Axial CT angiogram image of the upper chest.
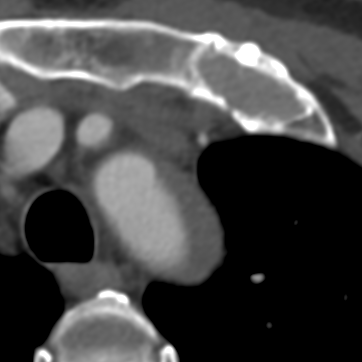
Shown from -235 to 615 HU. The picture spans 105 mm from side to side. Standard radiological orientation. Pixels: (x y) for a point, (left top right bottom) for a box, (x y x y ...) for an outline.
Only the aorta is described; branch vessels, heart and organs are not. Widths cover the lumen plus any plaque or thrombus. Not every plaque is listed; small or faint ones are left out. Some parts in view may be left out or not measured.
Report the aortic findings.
Aortic arch outline (123 153 141 157 163 155 209 197 223 225 223 252 206 276 169 276 141 257 118 232 97 199 95 176 114 155): no dissection or stenosis seen; the true width is hard to judge on this cut, about 27 mm wide, cut at a slant. Contrast-filled lumen: outline (123 153 140 155 151 162 156 179 177 209 184 232 184 252 176 262 153 262 141 257 123 239 97 199 97 172 114 155), on the right side. Non-calcified wall material: outline (155 155 163 155 209 197 223 225 223 252 206 276 169 276 158 267 159 263 170 265 180 259 185 252 185 232 173 199 155 174), along the left wall, about 60 HU.